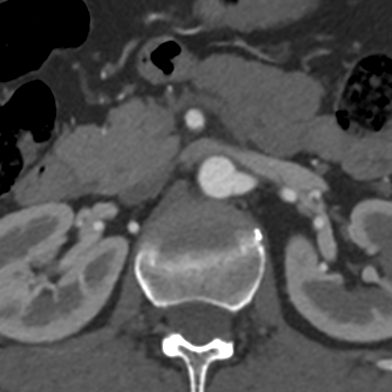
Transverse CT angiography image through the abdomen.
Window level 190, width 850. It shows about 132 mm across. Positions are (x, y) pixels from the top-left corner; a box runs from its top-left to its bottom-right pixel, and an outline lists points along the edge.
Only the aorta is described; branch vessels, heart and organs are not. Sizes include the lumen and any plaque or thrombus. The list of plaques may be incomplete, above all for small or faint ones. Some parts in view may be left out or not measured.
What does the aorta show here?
Abdominal aorta (199, 157)-(238, 196): no aneurysm, dissection or stenosis, about 14 mm across.